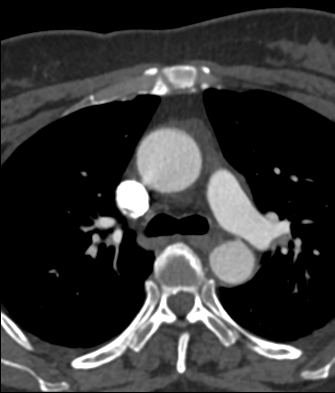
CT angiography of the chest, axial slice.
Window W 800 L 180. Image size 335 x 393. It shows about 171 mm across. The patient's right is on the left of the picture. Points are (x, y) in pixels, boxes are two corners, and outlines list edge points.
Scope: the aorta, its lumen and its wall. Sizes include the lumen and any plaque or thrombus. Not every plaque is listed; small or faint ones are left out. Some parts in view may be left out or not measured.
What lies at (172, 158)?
Lumen of the ascending aorta.
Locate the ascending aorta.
Outline (162, 128) (183, 132) (194, 141) (198, 148) (201, 159) (198, 175) (189, 185) (180, 190) (162, 192) (141, 182) (138, 168) (140, 144) (152, 132).
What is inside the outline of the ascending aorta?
Lumen: about 350 HU.
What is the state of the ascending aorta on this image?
Not aneurysmal, dissected or narrowed.
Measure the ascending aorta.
Measuring 33 by 33 mm.
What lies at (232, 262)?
Lumen of the descending thoracic aorta.
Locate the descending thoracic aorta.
Outline (232, 241) (240, 241) (253, 257) (251, 272) (240, 282) (224, 281) (212, 270) (210, 262) (210, 255) (216, 248).
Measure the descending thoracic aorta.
22 x 21 mm.
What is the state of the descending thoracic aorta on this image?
Normal.
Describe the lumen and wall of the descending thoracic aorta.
Lumen: about 320 HU.